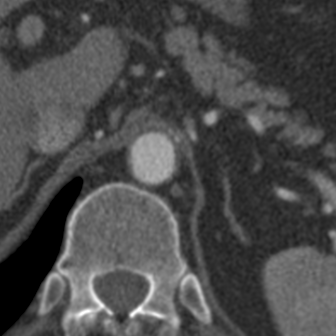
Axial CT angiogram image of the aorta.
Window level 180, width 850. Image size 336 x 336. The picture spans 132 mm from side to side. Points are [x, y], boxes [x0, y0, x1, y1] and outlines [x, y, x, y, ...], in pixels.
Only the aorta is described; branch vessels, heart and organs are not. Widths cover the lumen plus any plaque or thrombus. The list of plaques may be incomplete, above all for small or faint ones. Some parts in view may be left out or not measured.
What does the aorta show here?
Aorta [131, 132, 175, 183]: single lumen, without aneurysm or stenosis, measuring 21 by 18 mm.